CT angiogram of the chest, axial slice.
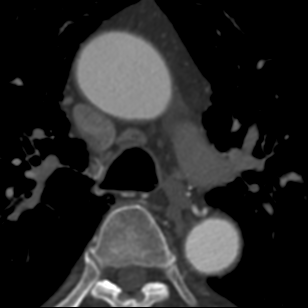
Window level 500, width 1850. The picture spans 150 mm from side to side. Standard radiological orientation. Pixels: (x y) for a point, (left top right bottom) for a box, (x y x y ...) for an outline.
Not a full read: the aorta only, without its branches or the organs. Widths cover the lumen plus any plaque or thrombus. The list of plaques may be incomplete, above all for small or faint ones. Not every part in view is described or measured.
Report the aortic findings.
Ascending aorta: outline (112 31 139 37 147 42 164 62 171 83 171 96 164 110 157 116 150 118 114 116 96 106 78 84 77 64 82 50 99 35)
- finding: wider than usual
- size: about 40 mm wide, cut at a slant
- contrast-filled lumen: near 630 HU
Descending aorta: outline (206 219 226 220 234 227 238 235 238 249 234 260 227 267 214 273 197 270 185 255 185 240 188 234 197 224)
- finding: single lumen, without aneurysm or stenosis
- size: 28 x 26 mm